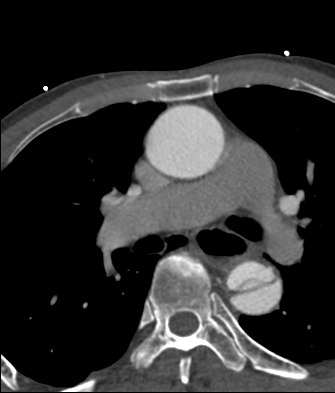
Axial CT angiogram image of the chest.
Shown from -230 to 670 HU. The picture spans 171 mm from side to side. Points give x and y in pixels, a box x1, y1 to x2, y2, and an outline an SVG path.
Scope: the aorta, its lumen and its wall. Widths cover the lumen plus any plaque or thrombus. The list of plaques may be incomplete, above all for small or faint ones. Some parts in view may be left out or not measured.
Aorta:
Ascending aorta x1=147 y1=105 x2=228 y2=178: mild dilatation, 42 x 38 mm.
Descending aorta x1=227 y1=261 x2=281 y2=313: dissection, measuring 28 by 27 mm. True lumen: (x=248, y=275), on the right anterior side. False lumen: outline M276 278L281 282V295L278 302L266 312H242L231 303L232 296L245 290H254L273 283Z, on the posterior side, near 420 HU.
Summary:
Mild dilatation of the ascending aorta. Dissection of the descending aorta. The ascending aorta is spared here and on the rest of the scan: Stanford type B.